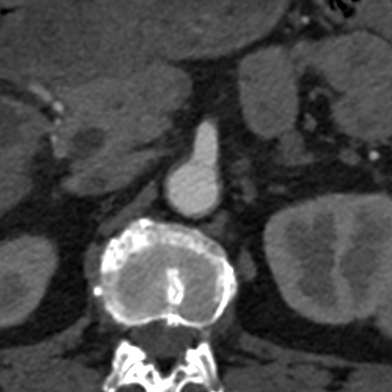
Transverse CT angiography image through the abdomen.
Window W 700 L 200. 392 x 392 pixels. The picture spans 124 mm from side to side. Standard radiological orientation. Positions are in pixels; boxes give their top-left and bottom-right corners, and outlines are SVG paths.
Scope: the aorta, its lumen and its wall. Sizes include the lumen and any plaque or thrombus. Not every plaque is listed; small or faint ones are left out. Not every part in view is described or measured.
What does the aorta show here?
Abdominal aorta outline M193 159H202L213 172L215 199L203 211L185 213L169 197V178Z: no aneurysm, dissection or stenosis, 17 x 15 mm.